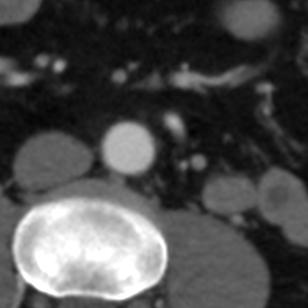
Transverse CT angiography image through the abdomen.
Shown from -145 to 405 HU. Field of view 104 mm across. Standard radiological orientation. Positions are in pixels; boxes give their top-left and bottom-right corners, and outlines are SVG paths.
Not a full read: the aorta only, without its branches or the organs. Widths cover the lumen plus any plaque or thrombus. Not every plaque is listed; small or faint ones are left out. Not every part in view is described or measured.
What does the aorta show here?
Abdominal aorta: x1=106 y1=126 x2=151 y2=169
- finding: normal
- size: measuring 16 by 15 mm